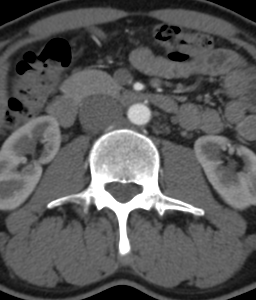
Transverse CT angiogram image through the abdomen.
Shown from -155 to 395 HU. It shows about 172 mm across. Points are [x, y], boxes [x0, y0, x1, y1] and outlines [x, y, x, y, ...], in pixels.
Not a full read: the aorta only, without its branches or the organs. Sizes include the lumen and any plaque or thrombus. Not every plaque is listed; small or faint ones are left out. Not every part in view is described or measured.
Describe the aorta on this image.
Abdominal aorta [128, 104, 149, 124]: single lumen, without aneurysm or stenosis, diameter about 15 mm.